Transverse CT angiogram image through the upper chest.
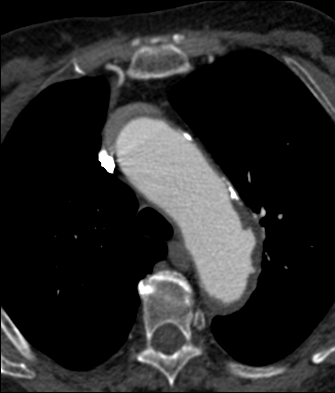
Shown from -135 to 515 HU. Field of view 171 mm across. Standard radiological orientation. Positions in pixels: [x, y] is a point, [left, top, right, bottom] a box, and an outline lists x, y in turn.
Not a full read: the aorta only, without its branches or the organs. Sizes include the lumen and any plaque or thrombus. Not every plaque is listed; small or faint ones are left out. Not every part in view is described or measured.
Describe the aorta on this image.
Aortic arch outline [139, 118, 156, 119, 173, 130, 186, 132, 207, 165, 231, 185, 240, 203, 258, 225, 260, 257, 256, 280, 243, 303, 230, 312, 212, 311, 200, 287, 198, 267, 186, 246, 181, 227, 172, 215, 131, 181, 118, 161, 115, 149, 118, 135, 126, 124]: mildly dilated, cut lengthwise, about 36 mm wide. Non-calcified wall material: outline [232, 200, 243, 206, 258, 225, 258, 270, 253, 289, 243, 303, 230, 312, 214, 312, 202, 290, 228, 303, 241, 295, 246, 278, 254, 271, 250, 259, 254, 236, 249, 228, 245, 230, 241, 226], about 40 HU. Calcified plaque: [187, 136]; [233, 194].